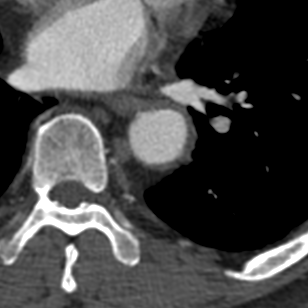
Axial CT angiography image of the chest.
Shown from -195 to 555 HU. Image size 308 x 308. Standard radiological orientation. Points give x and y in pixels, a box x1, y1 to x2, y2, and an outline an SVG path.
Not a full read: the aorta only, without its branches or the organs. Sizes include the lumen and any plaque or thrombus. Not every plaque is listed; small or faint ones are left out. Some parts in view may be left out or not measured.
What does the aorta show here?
Descending thoracic aorta: outline M151 104H168L177 108L190 128V145L186 153L177 164L167 169H152L142 164L131 149V124L136 112Z
- finding: no aneurysm, dissection or stenosis
- lumen: (x=158, y=137), near 320 HU
- non-calcified wall material: outline M151 104H168L171 108L146 113L144 108Z, on the anterior side; outline M185 122L190 128V145L183 158L167 169H152L148 166L149 163L168 161L178 153L184 141Z, on the left posterior side